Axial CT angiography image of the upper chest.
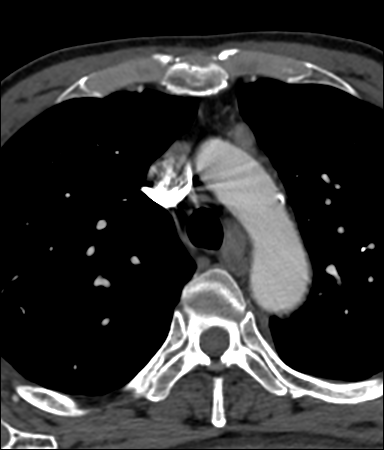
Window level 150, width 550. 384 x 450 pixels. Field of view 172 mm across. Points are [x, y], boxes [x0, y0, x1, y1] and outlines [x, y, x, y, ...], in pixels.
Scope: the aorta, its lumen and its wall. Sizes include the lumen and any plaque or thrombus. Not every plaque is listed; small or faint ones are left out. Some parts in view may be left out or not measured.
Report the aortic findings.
Aortic arch: outline [211, 140, 244, 149, 266, 164, 284, 194, 285, 204, 290, 210, 309, 268, 309, 278, 303, 290, 289, 306, 267, 308, 255, 296, 252, 273, 257, 248, 254, 239, 237, 210, 219, 198, 218, 193, 209, 185, 198, 168, 198, 156]
- finding: not aneurysmal, dissected or narrowed
- size: seen along its length, about 24 mm in width
- wall calcification: [281, 197]